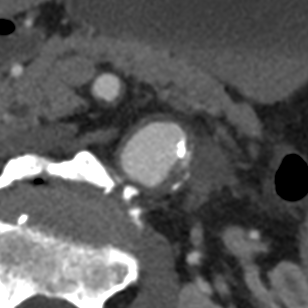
Transverse CT angiography image through the abdomen.
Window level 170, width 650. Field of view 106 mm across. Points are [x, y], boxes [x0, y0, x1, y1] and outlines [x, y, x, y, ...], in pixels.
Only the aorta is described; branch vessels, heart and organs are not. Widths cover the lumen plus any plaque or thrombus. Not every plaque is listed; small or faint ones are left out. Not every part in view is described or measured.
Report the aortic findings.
Abdominal aorta: [124, 124, 190, 195]
- finding: no aneurysm, dissection or stenosis
- size: measuring 25 by 23 mm
- patent lumen: [151, 153], along the right anterior wall
- non-calcified wall material: outline [175, 161, 182, 161, 184, 165, 189, 163, 190, 170, 181, 175, 180, 181, 170, 183, 165, 188, 165, 195, 153, 195, 139, 187, 140, 182, 149, 186, 159, 182], on the left posterior side
- calcified plaque: [181, 151], on the left side